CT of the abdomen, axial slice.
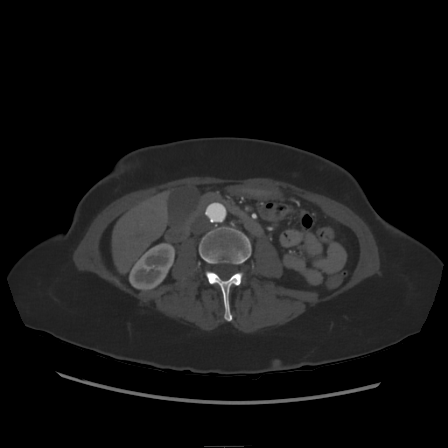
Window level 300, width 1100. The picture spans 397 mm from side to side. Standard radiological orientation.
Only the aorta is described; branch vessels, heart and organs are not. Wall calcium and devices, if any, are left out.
In view: abdominal aorta.
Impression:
This is an arterial-phase CT angiogram. Attenuation in the aorta is near 500 HU. No aneurysm or dissection.